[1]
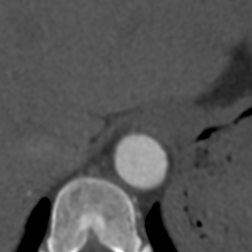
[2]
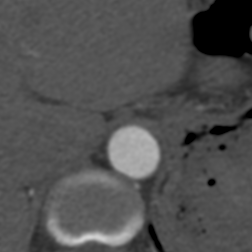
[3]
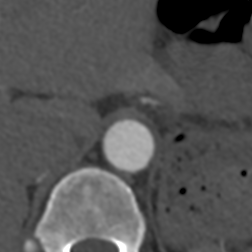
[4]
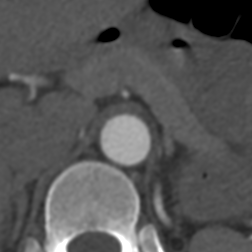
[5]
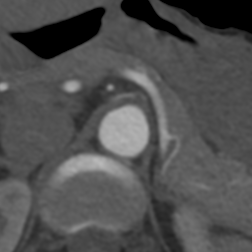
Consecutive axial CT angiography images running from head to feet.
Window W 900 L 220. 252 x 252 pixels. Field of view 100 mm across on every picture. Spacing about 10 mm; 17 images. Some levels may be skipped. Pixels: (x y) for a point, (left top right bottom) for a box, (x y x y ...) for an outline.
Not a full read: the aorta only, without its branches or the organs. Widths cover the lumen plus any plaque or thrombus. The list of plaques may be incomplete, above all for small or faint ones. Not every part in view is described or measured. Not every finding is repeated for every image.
Image 1. Aorta (116 134 166 187): normal, 22 x 20 mm.
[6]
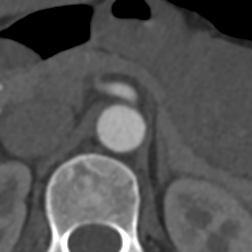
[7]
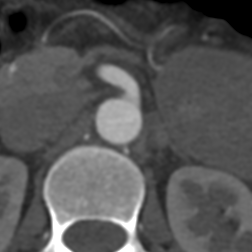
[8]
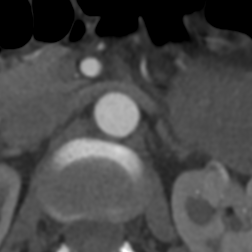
Image 8. Abdominal aorta (96 92 139 135): unremarkable, diameter about 18 mm.
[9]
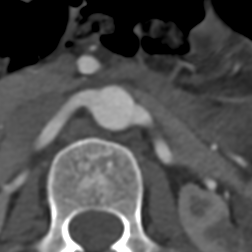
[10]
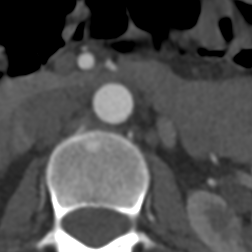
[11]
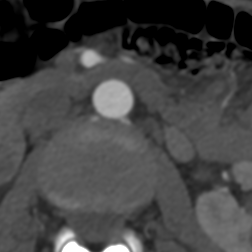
Image 10. Abdominal aorta (94 84 132 122): unremarkable, 16 x 16 mm.
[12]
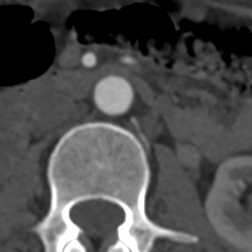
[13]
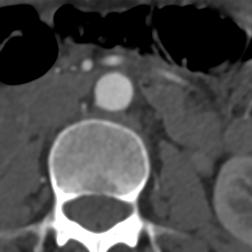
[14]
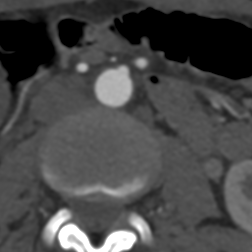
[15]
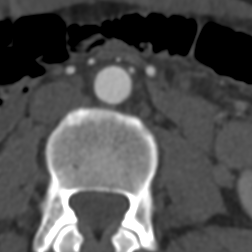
Image 14. Abdominal aorta (96 69 132 106): normal, diameter about 15 mm.
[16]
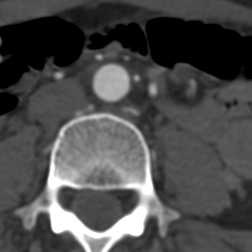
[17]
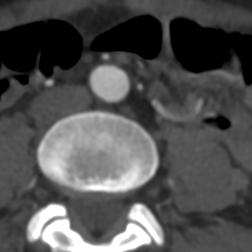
Image 17. Abdominal aorta (91 65 127 101): normal, about 15 mm across.
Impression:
Normal aorta on these images.